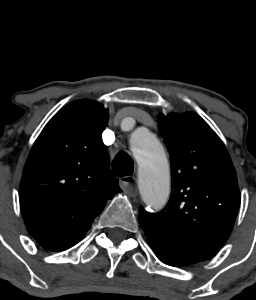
CT angiography of the upper chest, axial slice.
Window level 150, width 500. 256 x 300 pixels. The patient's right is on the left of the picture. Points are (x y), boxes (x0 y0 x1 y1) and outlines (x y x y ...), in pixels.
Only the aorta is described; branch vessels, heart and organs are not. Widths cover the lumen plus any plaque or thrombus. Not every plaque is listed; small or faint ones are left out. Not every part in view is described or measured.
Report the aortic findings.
Aortic arch: outline (143 131 147 131 152 134 161 145 168 168 167 196 158 208 151 210 147 208 147 204 143 199 139 188 139 165 131 149 132 134)
- finding: not aneurysmal, dissected or narrowed
- wall calcification: (148 208)